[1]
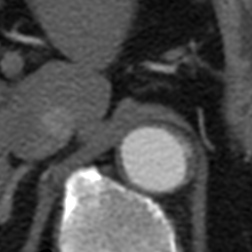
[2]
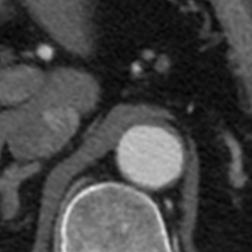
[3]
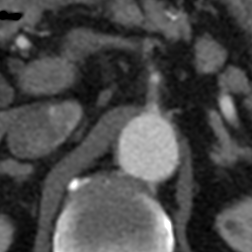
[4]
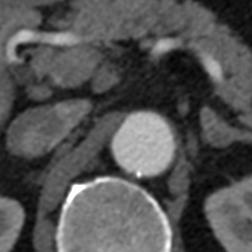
Axial CT angiography series of the aorta from top to bottom.
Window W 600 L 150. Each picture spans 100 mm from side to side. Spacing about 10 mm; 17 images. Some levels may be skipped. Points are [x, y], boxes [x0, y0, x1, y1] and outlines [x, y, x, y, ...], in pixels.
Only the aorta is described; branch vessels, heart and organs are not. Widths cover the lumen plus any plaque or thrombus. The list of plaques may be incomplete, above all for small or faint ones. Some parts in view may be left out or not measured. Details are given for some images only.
Image 4. Aorta outline [132, 113, 151, 113, 162, 118, 175, 137, 175, 151, 168, 163, 151, 175, 130, 173, 113, 152, 113, 136]: no aneurysm, dissection or stenosis, about 25 mm across.
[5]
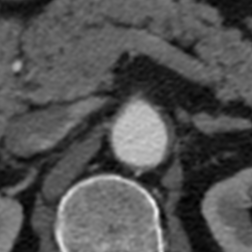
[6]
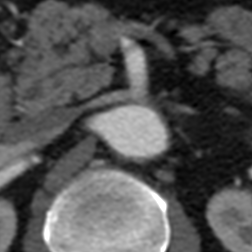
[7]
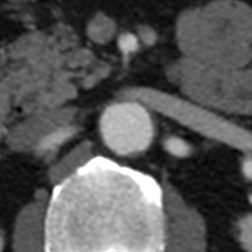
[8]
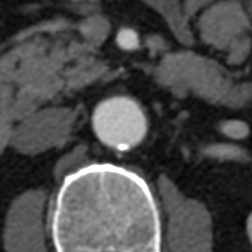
Image 8. Abdominal aorta outline [114, 98, 126, 98, 133, 102, 144, 118, 143, 134, 127, 151, 117, 151, 105, 143, 95, 129, 96, 109]: no aneurysm, dissection or stenosis, 21 x 20 mm. Calcified plaque: [121, 147], on the posterior side.
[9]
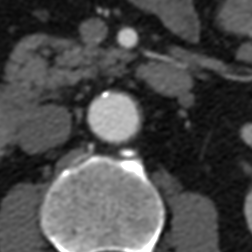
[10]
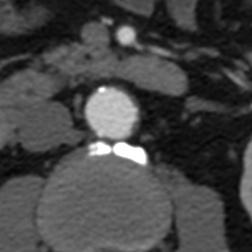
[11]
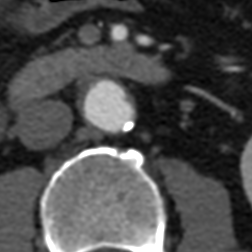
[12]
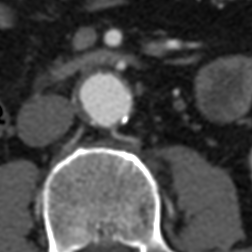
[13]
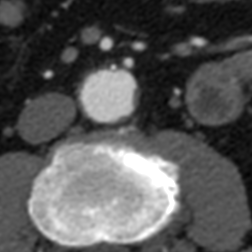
Image 9. Abdominal aorta outline [105, 90, 114, 90, 134, 105, 136, 124, 121, 141, 104, 138, 93, 129, 90, 122, 90, 108]: no aneurysm, dissection or stenosis, measuring 20 by 18 mm. Calcified plaque: [105, 94], along the anterior wall.
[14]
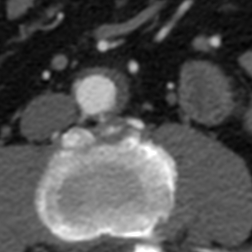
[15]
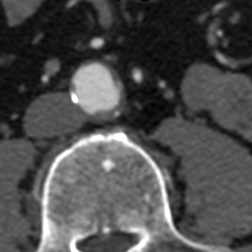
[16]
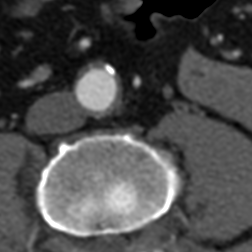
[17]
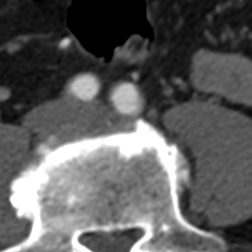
Image 17. Right iliac artery [86, 87]: no dissection or stenosis seen. Left iliac artery [111, 94]: no dissection or stenosis seen.
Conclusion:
Mild dilatation of the aorta, seen on image 3. No dissection or stenosis on these images. Atherosclerosis, with calcified and non-calcified wall material.